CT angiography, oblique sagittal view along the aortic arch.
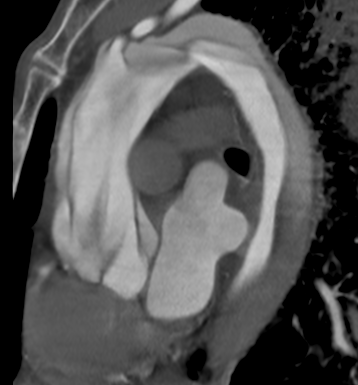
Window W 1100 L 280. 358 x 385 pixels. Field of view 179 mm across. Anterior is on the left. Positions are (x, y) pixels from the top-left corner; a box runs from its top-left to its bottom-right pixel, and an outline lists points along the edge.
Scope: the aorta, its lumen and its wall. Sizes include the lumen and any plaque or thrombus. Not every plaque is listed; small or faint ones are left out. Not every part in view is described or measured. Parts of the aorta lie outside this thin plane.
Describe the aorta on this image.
Aorta from the ascending part to the descending thoracic part (54, 15)-(315, 349): dissection, greatest width here about 43 mm. True lumen: (96, 151). False lumen: outline (63, 200) (68, 203) (69, 218) (67, 221) (57, 221) (56, 213); outline (196, 15) (216, 15) (238, 22) (250, 33) (266, 65) (249, 59) (211, 56) (193, 46) (193, 39) (168, 44) (168, 56) (154, 56) (149, 51) (140, 58) (144, 61) (142, 64) (139, 59) (132, 61) (126, 53) (126, 48) (134, 42) (139, 45) (149, 37) (164, 37); outline (287, 96) (294, 111) (301, 117) (296, 121) (304, 125) (309, 142) (307, 146) (312, 150) (309, 163) (313, 176) (308, 181) (308, 188) (312, 190) (308, 193) (307, 217) (302, 217) (300, 214) (293, 136) (284, 116) (284, 98). Non-calcified plaque or thrombus: outline (282, 182) (291, 182) (295, 188) (295, 221) (303, 222) (303, 247) (293, 279) (273, 303) (274, 308) (268, 309) (266, 315) (257, 320) (253, 331) (233, 346) (219, 349) (215, 337) (221, 321) (234, 309) (238, 293) (244, 289) (245, 283) (259, 274) (270, 254) (275, 208), about 100 HU.
Stanford type A dissection, since it involves the ascending aorta.